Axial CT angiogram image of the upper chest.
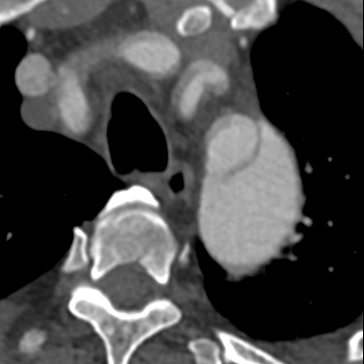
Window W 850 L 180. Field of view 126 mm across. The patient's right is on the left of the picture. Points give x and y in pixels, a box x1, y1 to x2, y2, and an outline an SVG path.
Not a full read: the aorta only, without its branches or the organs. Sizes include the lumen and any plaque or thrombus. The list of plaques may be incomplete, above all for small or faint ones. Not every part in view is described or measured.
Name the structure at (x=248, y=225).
False lumen of the aortic arch.
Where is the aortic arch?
x1=198 y1=114 x2=299 y2=270.
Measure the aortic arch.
Short axis about 35 mm (oblique cut).
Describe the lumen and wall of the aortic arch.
True lumen: outline M227 114H239L263 140V145L255 166L239 173L233 185H221L203 192L209 160L208 132L219 118Z, on the anterior side. False lumen: outline M258 120H264L290 152L297 184H290L292 197L286 208L296 207L297 218L274 254L244 270L231 269L209 251L198 216L205 193L215 191L216 200L222 201L221 189L233 186L239 174L256 167L264 140L250 123Z, along the posterior wall, near 320 HU.
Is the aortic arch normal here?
Dissection, with two lumens.